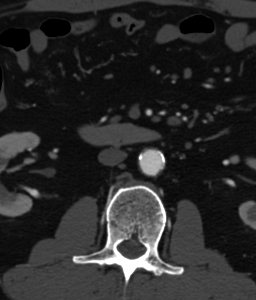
Axial CT angiography image of the abdomen.
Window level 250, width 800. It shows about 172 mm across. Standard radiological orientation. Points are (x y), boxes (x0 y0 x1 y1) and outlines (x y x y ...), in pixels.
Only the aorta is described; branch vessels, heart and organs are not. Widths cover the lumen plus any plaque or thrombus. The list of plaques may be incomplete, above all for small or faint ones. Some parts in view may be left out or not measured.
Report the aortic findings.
[{"segment": "abdominal aorta", "location": "(138 147 165 176)", "finding": "no aneurysm, dissection or stenosis", "size": "measuring 20 by 19 mm", "patent lumen": "(151 163), near 400 HU", "wall calcification": "(140 157), on the right anterior side; (163 159), along the left wall"}]